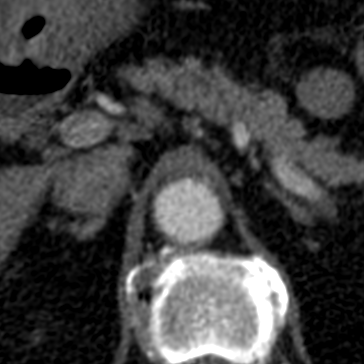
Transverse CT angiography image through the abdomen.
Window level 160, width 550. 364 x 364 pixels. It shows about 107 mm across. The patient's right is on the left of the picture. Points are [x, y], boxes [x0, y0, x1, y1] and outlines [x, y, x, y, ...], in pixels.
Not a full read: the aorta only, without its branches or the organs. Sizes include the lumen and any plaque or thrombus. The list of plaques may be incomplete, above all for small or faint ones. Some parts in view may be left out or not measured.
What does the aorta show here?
Abdominal aorta: [156, 174, 224, 241]
- finding: single lumen, without aneurysm or stenosis
- size: about 20 mm across
- non-calcified plaque or thrombus: outline [193, 174, 212, 178, 222, 191, 224, 205, 218, 204, 218, 197, 205, 182, 194, 182], on the left anterior side, near 80 HU